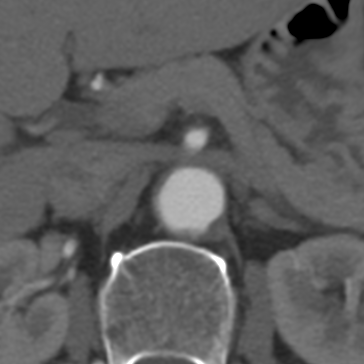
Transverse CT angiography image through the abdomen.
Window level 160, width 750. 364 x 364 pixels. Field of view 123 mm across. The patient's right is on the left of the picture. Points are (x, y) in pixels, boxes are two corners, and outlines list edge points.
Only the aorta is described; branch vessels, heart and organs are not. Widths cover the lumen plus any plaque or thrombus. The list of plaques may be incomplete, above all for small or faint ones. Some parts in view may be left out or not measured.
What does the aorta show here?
Abdominal aorta (153, 169)-(223, 239): no aneurysm, dissection or stenosis, about 24 mm across. Non-calcified wall material: (182, 234), on the posterior side, near 90 HU.